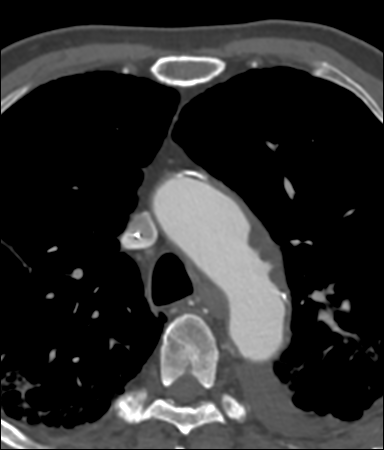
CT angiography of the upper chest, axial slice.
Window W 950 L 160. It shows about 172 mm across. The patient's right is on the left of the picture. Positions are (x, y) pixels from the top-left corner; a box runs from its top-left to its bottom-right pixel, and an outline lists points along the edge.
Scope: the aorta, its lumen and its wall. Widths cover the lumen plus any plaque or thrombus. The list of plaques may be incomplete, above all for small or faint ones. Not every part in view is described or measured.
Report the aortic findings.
Aortic arch outline (181, 170) (196, 170) (204, 174) (216, 189) (228, 195) (240, 207) (248, 221) (263, 234) (273, 253) (287, 302) (284, 306) (282, 344) (268, 360) (252, 362) (239, 353) (228, 335) (227, 299) (168, 239) (156, 221) (152, 211) (152, 196) (164, 180): single lumen, without dissection or stenosis; this cut does not show the true width, cut lengthwise, about 32 mm wide. Non-calcified plaque or thrombus: (257, 240). Wall calcification: (193, 173); (284, 296).